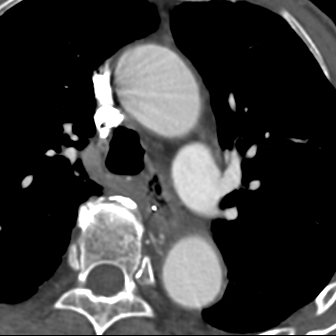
Axial CT angiography image of the chest.
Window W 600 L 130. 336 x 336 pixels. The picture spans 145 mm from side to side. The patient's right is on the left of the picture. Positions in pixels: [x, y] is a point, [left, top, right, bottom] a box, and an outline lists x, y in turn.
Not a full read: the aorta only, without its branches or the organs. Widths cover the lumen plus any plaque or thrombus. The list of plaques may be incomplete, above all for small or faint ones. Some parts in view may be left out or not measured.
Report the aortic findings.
Ascending aorta [118, 45, 198, 134]: no aneurysm, dissection or stenosis, short axis about 31 mm (oblique cut).
Descending aorta [164, 238, 227, 305]: single lumen, without aneurysm or stenosis, 29 x 28 mm. Patent lumen: about 290 HU. Non-calcified wall material: outline [218, 251, 227, 264, 227, 284, 222, 291, 220, 266, 216, 256], on the left side.